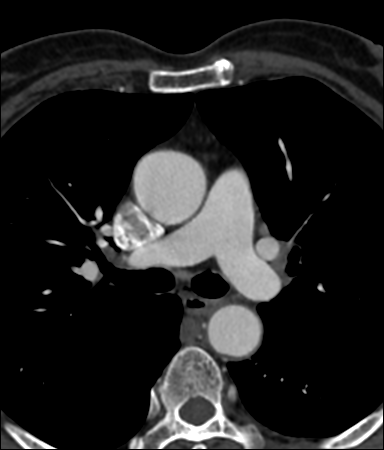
Transverse CT angiogram image through the chest.
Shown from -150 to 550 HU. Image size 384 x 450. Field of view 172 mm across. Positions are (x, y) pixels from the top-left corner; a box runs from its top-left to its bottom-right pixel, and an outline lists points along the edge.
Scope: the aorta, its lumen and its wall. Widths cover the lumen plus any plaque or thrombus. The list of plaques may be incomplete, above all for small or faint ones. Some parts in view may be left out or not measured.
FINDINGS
Ascending aorta outline (156, 150) (167, 150) (190, 158) (203, 174) (204, 190) (200, 203) (186, 218) (178, 222) (161, 221) (144, 210) (135, 192) (135, 173) (138, 165) (149, 153): not aneurysmal, dissected or narrowed, measuring 33 by 31 mm. Patent lumen: near 320 HU.
Descending thoracic aorta outline (230, 306) (244, 308) (257, 320) (257, 342) (244, 354) (220, 351) (210, 339) (210, 321) (221, 309): no aneurysm, dissection or stenosis, about 22 mm across. Patent lumen: about 310 HU.
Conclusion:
No aneurysm, dissection or stenosis here.